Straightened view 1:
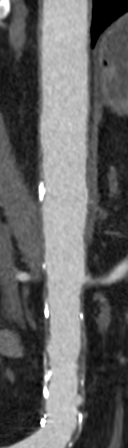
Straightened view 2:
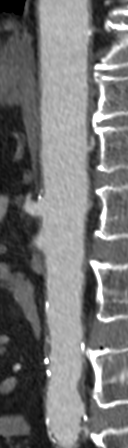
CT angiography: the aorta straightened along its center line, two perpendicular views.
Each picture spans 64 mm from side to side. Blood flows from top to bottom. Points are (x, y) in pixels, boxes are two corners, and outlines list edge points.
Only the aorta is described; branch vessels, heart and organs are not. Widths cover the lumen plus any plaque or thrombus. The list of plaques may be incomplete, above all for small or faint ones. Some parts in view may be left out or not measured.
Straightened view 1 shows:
Aorta from the descending thoracic part to the abdominal part outline (39, 0) (92, 4) (85, 27) (90, 179) (84, 185) (78, 294) (86, 366) (81, 428) (69, 447) (56, 447) (39, 431) (49, 297) (39, 200): single lumen, without aneurysm or stenosis, greatest width here about 24 mm. Non-calcified wall material: (75, 432); outline (81, 342) (86, 345) (86, 353) (83, 355) (86, 358) (82, 367) (83, 374) (78, 380) (75, 360); (80, 395). Wall calcification: (42, 192); (42, 422); (45, 392); (46, 313); (80, 417); (81, 316).
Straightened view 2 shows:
Aorta from the descending thoracic part to the abdominal part outline (40, 0) (93, 0) (85, 21) (93, 46) (85, 64) (84, 137) (90, 140) (84, 169) (90, 170) (79, 297) (86, 325) (79, 371) (87, 423) (79, 425) (78, 447) (52, 445) (43, 415) (49, 273) (39, 201) (45, 181): not aneurysmal, dissected or narrowed, greatest width here about 24 mm. Non-calcified wall material: (80, 388); (89, 47). Wall calcification: (46, 360); (47, 420); (82, 346).
Impression:
No aneurysm, dissection or stenosis here. Atherosclerosis, with calcified and non-calcified wall material.